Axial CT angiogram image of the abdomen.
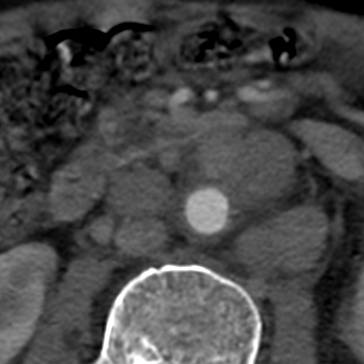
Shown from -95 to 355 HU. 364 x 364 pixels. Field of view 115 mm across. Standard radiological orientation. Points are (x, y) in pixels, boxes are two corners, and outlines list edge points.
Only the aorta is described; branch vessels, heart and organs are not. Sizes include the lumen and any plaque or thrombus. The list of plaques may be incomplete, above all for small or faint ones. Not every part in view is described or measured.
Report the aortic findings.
Abdominal aorta outline (199, 184) (224, 188) (236, 204) (236, 220) (231, 230) (215, 241) (199, 241) (179, 221) (183, 196): single lumen, without aneurysm or stenosis, measuring 18 by 18 mm. Patent lumen: outline (208, 186) (227, 198) (225, 227) (210, 234) (192, 228) (185, 214) (188, 197). Non-calcified wall material: outline (229, 200) (236, 204) (236, 220) (226, 229) (225, 236) (215, 241) (199, 241) (183, 229) (180, 213) (199, 233) (210, 235) (226, 229), on the posterior side, near 40 HU.